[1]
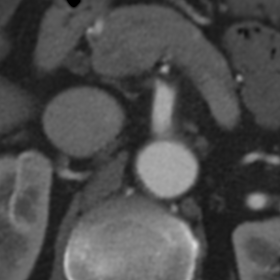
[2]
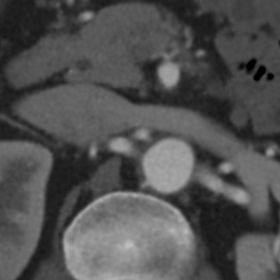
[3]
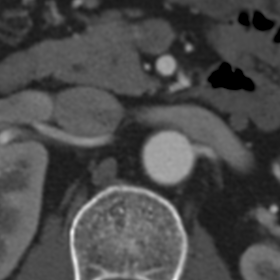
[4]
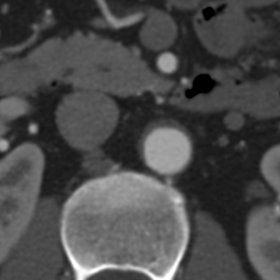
CT angiography of the aorta, axial stack going downward.
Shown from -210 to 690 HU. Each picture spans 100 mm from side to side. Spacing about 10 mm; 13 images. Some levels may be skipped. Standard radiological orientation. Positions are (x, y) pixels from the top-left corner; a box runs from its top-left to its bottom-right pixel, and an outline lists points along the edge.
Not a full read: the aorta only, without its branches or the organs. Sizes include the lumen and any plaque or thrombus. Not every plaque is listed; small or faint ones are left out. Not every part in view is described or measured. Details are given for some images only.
Image 3. Abdominal aorta (143, 131)-(194, 182): not aneurysmal, dissected or narrowed, about 18 mm across.
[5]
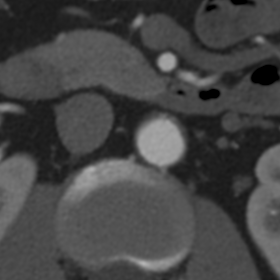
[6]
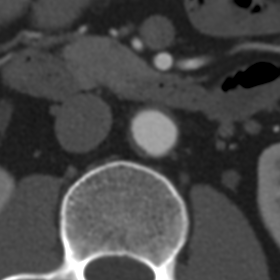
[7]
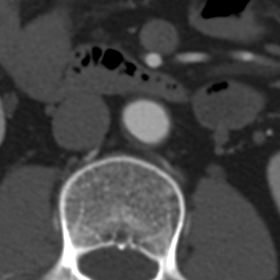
Image 7. Abdominal aorta (117, 95)-(172, 148): not aneurysmal, dissected or narrowed, 20 x 19 mm. Patent lumen: (146, 120). Non-calcified plaque or thrombus: (128, 137), along the right posterior wall.
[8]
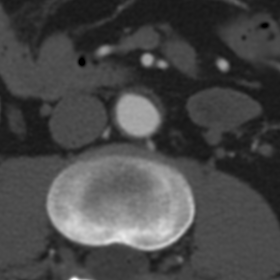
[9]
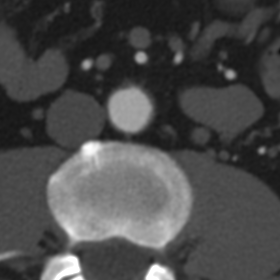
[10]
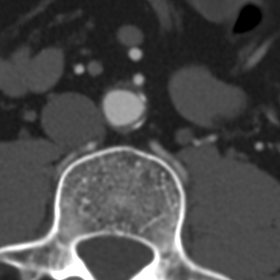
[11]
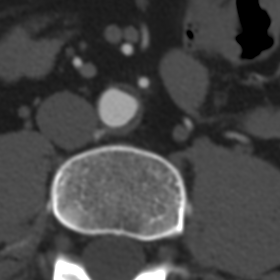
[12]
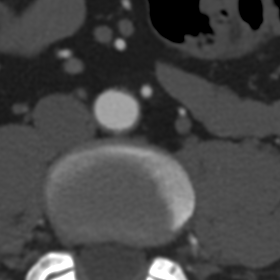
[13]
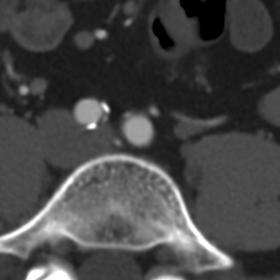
Image 10. Abdominal aorta (103, 82)-(149, 128): single lumen, without aneurysm or stenosis, about 17 mm across. Patent lumen: (122, 107). Non-calcified plaque or thrombus: (134, 87), along the anterior wall; (144, 116), on the left posterior side.
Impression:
No aneurysm, dissection or stenosis on these images. Atherosclerosis, with non-calcified plaque or thrombus.